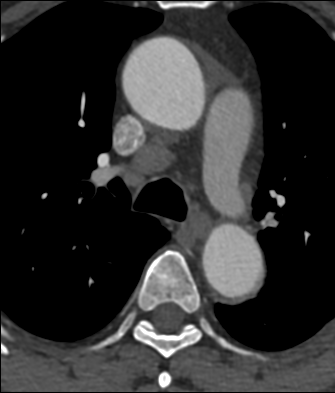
Axial CT angiography image of the chest.
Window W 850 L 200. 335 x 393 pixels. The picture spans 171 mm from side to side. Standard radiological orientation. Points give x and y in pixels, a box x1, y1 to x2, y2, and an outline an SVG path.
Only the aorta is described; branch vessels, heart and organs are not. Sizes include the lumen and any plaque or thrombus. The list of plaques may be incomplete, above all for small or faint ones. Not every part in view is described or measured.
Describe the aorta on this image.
Ascending aorta outline M157 38H169L180 43L197 63L202 81L203 103L198 117L188 127L176 129L162 126L143 117L132 106L124 90L123 74L131 55L145 42Z: wider than usual, short axis about 40 mm (oblique cut).
Descending thoracic aorta outline M223 225H232L245 232L253 240L260 253V283L252 294L238 302H223L207 286L203 262L204 251L212 232Z: no aneurysm, dissection or stenosis, short axis about 30 mm (oblique cut). Non-calcified plaque or thrombus: (x=224, y=298), on the posterior side, about 80 HU.